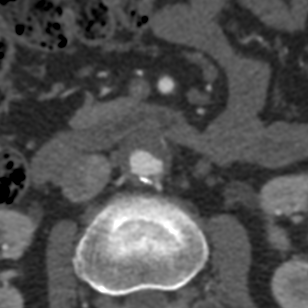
Axial CT angiography image of the abdomen.
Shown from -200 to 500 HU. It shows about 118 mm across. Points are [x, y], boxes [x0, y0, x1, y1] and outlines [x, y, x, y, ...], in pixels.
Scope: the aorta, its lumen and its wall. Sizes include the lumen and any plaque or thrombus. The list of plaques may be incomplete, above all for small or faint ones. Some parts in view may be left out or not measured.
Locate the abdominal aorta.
[120, 134, 169, 183].
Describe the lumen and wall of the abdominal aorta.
Patent lumen: [143, 163], taking 30% of the vessel's area, near 300 HU. Non-calcified plaque or thrombus: [153, 145], around most of the circumference. Calcified plaque: [145, 180], on the posterior side.
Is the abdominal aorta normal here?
Stenosis.
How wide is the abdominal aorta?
About 20 mm across.